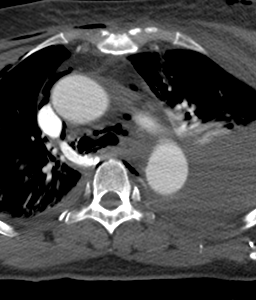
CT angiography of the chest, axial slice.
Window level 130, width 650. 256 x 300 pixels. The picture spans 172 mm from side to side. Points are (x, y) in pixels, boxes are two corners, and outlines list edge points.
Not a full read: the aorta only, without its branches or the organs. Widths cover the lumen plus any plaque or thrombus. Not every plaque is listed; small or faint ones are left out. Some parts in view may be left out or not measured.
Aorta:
Ascending aorta (52, 75)-(107, 122): single lumen, without aneurysm or stenosis, about 34 mm across.
Descending aorta (146, 144)-(186, 194): no aneurysm, dissection or stenosis, about 26 mm wide, cut at a slant.
IMPRESSION
No aneurysm, dissection or stenosis here.